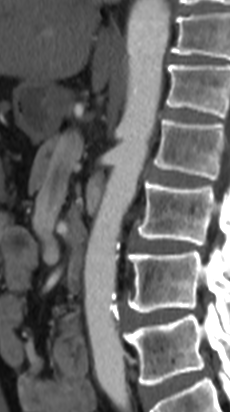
Sagittal CT angiography reformat of the abdominal aorta.
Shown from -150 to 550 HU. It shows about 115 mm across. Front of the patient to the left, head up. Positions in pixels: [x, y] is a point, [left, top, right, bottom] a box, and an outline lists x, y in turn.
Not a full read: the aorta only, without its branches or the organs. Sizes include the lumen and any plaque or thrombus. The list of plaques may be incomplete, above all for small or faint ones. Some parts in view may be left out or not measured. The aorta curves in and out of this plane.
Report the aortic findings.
Aorta from the descending thoracic part to the abdominal part outline [137, 0, 164, 0, 169, 31, 145, 158, 116, 238, 119, 249, 114, 294, 124, 381, 129, 386, 126, 389, 96, 374, 85, 308, 84, 270, 89, 238, 121, 141, 118, 131, 128, 88, 128, 20]: single lumen, without aneurysm or stenosis, up to about 20 mm wide on this picture. Wall calcification: [113, 296]; [114, 309]; [118, 246].